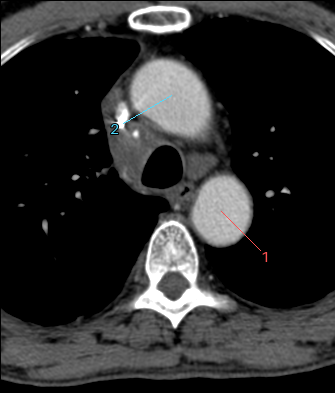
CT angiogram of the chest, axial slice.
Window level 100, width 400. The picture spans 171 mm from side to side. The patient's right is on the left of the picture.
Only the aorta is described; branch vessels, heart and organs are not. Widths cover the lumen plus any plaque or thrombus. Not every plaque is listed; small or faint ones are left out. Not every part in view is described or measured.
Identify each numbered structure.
1. Patent lumen of the descending aorta.
2. Patent lumen of the ascending aorta.
No dissection or stenosis here.